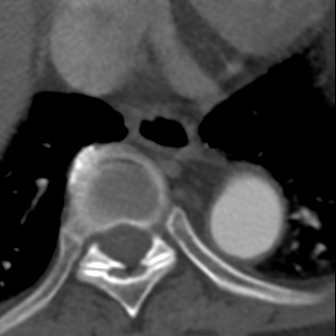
Axial CT angiography image of the chest.
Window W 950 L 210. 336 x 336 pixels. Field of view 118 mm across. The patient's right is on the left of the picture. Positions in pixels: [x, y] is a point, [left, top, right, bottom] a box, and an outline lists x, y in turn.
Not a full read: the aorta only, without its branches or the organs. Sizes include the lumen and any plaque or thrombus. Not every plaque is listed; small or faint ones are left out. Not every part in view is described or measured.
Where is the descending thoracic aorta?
[205, 165, 282, 262].
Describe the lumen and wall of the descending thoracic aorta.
Lumen: outline [244, 174, 264, 179, 278, 194, 282, 204, 278, 238, 262, 254, 246, 259, 230, 256, 218, 248, 208, 225, 212, 206, 229, 179]. Non-calcified plaque or thrombus: [211, 244], on the right posterior side; [252, 170], on the anterior side.
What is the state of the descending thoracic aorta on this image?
No dissection or stenosis seen; the true width is hard to judge on this cut.
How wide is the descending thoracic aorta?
About 27 mm wide, cut at a slant.